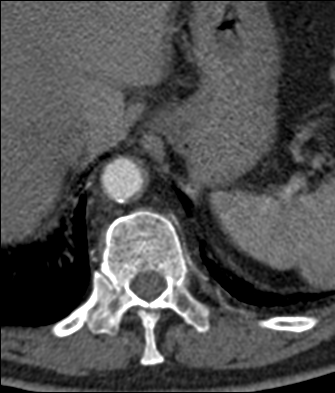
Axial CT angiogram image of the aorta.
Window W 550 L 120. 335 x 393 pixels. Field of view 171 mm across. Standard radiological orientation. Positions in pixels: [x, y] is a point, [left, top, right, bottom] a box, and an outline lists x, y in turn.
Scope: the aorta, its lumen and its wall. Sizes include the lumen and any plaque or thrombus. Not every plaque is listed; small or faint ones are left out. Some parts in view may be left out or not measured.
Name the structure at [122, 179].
Lumen of the aorta.
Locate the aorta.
[102, 159, 146, 202].
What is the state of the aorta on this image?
Not aneurysmal, dissected or narrowed.
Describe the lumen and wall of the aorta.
Lumen: about 240 HU. Non-calcified plaque or thrombus: outline [135, 160, 140, 162, 146, 172, 145, 179, 141, 177, 141, 171, 134, 163], along the left anterior wall, near 70 HU. Calcified plaque: [120, 200], along the posterior wall.
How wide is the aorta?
Diameter about 23 mm.